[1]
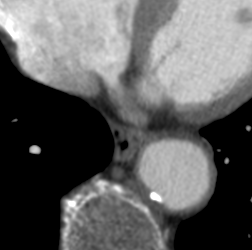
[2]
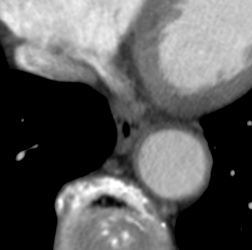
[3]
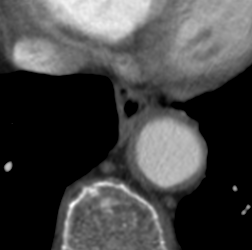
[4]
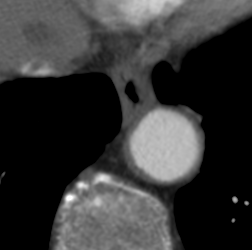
CT angiography of the aorta, axial stack going downward.
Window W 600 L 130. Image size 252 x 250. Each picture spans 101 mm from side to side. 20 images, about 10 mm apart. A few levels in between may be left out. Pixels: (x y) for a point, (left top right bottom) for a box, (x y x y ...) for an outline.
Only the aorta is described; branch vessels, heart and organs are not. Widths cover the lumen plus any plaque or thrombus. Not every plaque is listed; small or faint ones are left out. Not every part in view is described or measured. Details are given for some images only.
Image 2. Descending thoracic aorta (133 123 209 199): mildly dilated, 32 x 31 mm. Lumen: (173 164). Non-calcified wall material: (155 129), on the right anterior side.
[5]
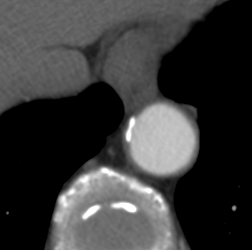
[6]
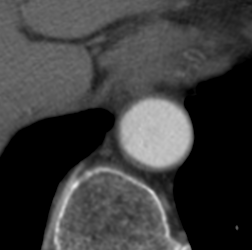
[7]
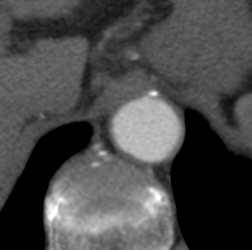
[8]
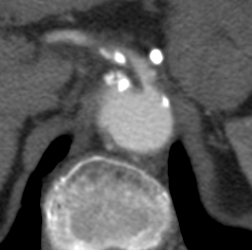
Image 6. Aorta (116 93 189 170): single lumen, without aneurysm or stenosis, about 30 mm across. Lumen: (156 132). Non-calcified wall material: (130 157), along the right posterior wall; (135 101), along the anterior wall.
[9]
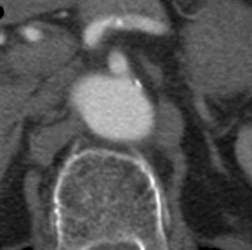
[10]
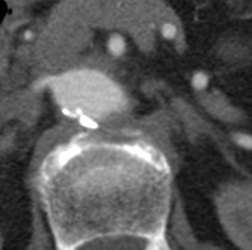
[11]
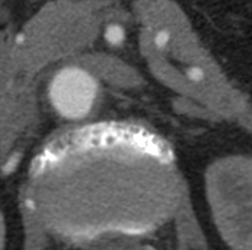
Image 9. Aorta (76 78 150 138): not aneurysmal, dissected or narrowed, short axis about 23 mm (oblique cut).
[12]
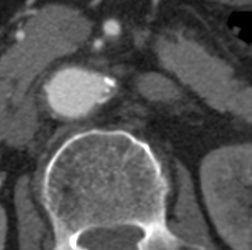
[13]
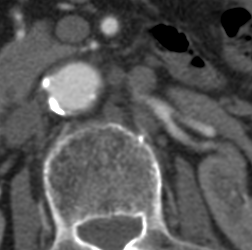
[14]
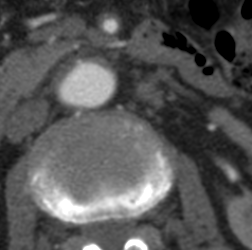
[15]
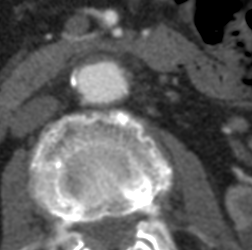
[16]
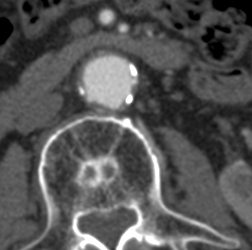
Image 15. Abdominal aorta (71 56 128 102): single lumen, without aneurysm or stenosis, measuring 23 by 19 mm. Lumen: (100 83). Non-calcified wall material: (97 60), on the anterior side. Calcified plaque: (73 82), along the right wall.
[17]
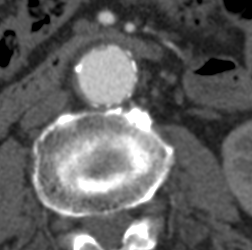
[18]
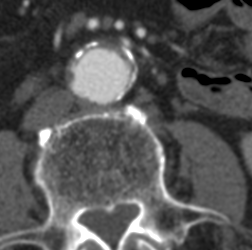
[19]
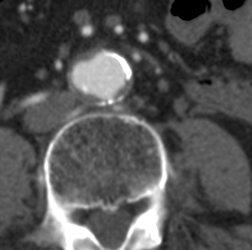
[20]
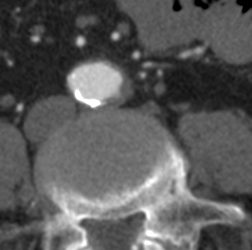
Image 17. Abdominal aorta (74 44 135 103): single lumen, without aneurysm or stenosis, diameter about 25 mm. Lumen: (106 76). Calcified plaque: (78 68), on the right side.
Impression:
Mild dilatation of the descending thoracic aorta and abdominal aorta, seen from images 1 to 18. No dissection or stenosis on these images. Atherosclerosis, with calcified plaque and non-calcified plaque or thrombus.